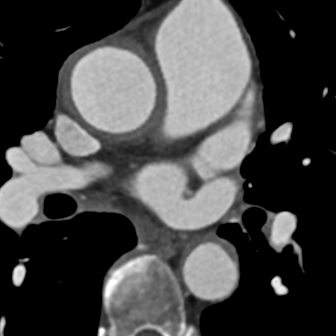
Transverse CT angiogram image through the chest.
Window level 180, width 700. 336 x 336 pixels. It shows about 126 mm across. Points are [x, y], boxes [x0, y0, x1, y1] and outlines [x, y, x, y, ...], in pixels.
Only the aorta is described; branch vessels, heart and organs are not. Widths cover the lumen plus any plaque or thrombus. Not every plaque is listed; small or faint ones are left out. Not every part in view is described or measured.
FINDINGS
Proximal ascending aorta [71, 49, 154, 132]: single lumen, without aneurysm or stenosis, measuring 33 by 30 mm.
Descending aorta [184, 238, 235, 298]: single lumen, without aneurysm or stenosis, 24 x 20 mm. Contrast-filled lumen: about 310 HU. Non-calcified plaque or thrombus: outline [197, 238, 224, 240, 233, 249, 233, 257, 230, 258, 219, 245, 213, 243, 198, 245, 189, 253, 189, 245], along the anterior wall.
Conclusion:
No aneurysm, dissection or stenosis here. Atherosclerosis, with non-calcified plaque or thrombus.